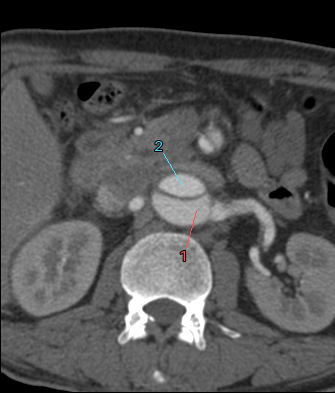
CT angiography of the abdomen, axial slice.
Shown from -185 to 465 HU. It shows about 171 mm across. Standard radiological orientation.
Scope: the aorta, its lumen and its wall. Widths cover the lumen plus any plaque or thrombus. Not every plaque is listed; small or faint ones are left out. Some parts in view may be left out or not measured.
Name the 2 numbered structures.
1. False lumen of the abdominal aorta.
2. True lumen of the abdominal aorta.
Dissection of the abdominal aorta.